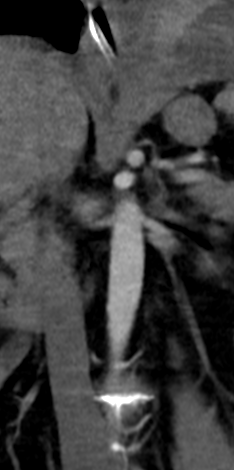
CT angiography of the abdomen, coronal view.
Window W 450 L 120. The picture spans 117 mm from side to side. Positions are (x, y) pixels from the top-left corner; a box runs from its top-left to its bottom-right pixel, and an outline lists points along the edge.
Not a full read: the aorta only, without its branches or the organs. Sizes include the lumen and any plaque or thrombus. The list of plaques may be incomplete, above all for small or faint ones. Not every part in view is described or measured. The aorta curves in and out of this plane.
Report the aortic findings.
Abdominal aorta: outline (123, 201) (132, 201) (138, 207) (141, 215) (154, 221) (154, 225) (140, 227) (143, 257) (139, 297) (120, 355) (114, 355) (109, 336) (107, 306) (114, 217) (116, 209)
- finding: not aneurysmal, dissected or narrowed
- size: greatest width here about 16 mm